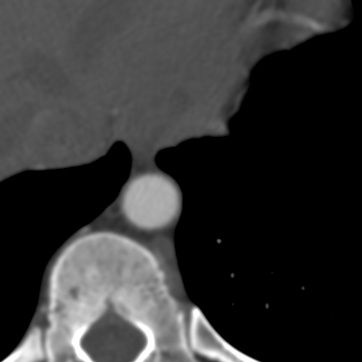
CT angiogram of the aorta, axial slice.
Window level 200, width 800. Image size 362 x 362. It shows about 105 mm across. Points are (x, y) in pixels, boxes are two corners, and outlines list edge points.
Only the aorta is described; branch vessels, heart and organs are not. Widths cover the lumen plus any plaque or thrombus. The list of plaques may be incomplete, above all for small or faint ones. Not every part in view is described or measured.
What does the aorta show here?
Aorta (124, 175)-(178, 227): unremarkable, about 16 mm across. Contrast-filled lumen: about 330 HU.